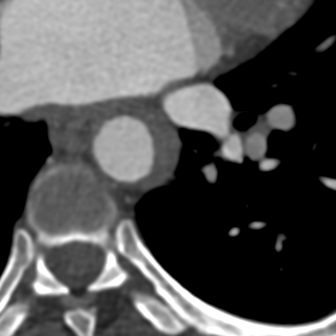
CT angiography of the chest, axial slice.
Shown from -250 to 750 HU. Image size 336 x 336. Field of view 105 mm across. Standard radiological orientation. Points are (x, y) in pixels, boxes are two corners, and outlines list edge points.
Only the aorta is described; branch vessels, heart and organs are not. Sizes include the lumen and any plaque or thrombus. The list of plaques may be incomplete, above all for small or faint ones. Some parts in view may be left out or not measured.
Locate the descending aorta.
Outline (126, 107) (155, 109) (172, 124) (179, 138) (176, 166) (155, 187) (120, 187) (103, 172) (94, 157) (94, 137) (101, 126).
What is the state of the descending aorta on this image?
Non-enhancing wall thickening beside the lumen.
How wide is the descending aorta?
Measuring 27 by 26 mm.
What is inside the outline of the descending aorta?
Contrast-filled lumen: (124, 149), on the right side, 55% of the cross-section, about 420 HU. Wall thickening: (166, 146), along the left wall.